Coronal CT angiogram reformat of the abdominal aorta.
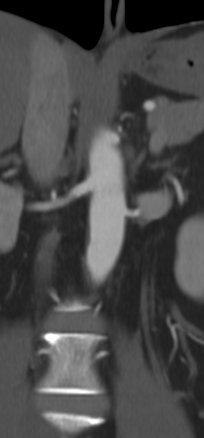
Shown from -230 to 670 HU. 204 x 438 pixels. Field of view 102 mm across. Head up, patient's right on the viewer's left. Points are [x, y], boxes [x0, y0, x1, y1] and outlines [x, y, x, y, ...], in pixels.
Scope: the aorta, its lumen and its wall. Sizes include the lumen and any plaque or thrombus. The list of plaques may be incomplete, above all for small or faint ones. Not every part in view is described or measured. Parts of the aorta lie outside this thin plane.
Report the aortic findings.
Abdominal aorta [81, 129, 127, 288]: single lumen, without aneurysm or stenosis, only partly in this plane. Non-calcified plaque or thrombus: [94, 283], about 60 HU.